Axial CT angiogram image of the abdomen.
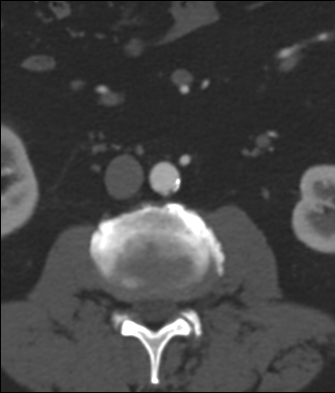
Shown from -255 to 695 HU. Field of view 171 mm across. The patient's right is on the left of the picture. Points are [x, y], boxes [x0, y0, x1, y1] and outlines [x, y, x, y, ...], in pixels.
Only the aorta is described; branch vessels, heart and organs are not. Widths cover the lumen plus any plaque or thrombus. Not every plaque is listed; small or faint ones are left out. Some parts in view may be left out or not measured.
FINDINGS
Abdominal aorta [151, 162, 178, 192]: no aneurysm, dissection or stenosis, measuring 16 by 14 mm. Patent lumen: near 360 HU. Wall calcification: [177, 181], along the left posterior wall.
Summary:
No aneurysm, dissection or stenosis here. Atherosclerosis, with aortic wall calcification.